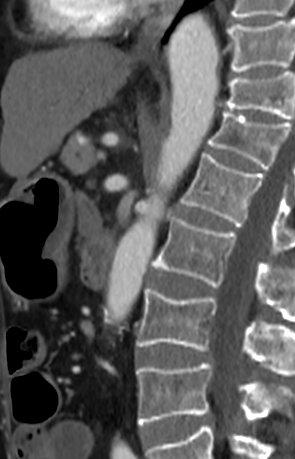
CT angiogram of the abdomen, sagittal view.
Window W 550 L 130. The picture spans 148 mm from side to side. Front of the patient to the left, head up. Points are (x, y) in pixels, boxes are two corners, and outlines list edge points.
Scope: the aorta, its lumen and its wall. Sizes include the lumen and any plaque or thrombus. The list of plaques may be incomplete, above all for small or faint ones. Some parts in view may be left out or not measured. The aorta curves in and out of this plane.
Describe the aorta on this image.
Aorta from the descending thoracic part to the abdominal part outline (189, 15) (209, 17) (220, 35) (218, 107) (181, 172) (179, 189) (162, 201) (165, 217) (130, 317) (110, 326) (99, 318) (102, 292) (119, 242) (140, 217) (135, 205) (146, 199) (159, 167) (159, 141) (172, 125) (169, 40): no aneurysm, dissection or stenosis, up to about 26 mm wide on this picture. Non-calcified wall material: outline (105, 289) (108, 290) (105, 317) (100, 318) (99, 305); outline (153, 174) (156, 175) (159, 187) (164, 191) (170, 188) (180, 176) (181, 182) (177, 184) (179, 189) (172, 192) (169, 198) (158, 193) (149, 196) (147, 189) (153, 185) (151, 183); (166, 134).